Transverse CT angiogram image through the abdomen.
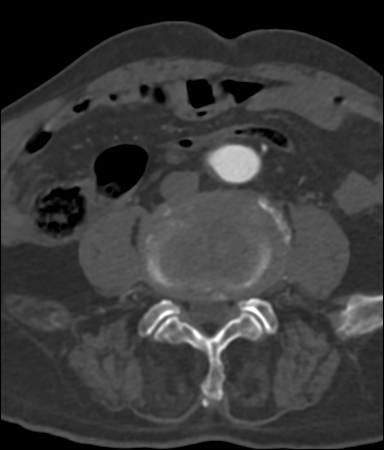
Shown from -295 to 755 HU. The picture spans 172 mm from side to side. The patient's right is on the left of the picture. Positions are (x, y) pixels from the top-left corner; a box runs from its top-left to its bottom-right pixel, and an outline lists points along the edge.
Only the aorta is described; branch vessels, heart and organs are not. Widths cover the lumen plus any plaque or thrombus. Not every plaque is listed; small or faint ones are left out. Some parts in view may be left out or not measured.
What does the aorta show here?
Abdominal aorta (209, 146)-(258, 182): no aneurysm, dissection or stenosis, about 16 mm wide, cut at a slant.